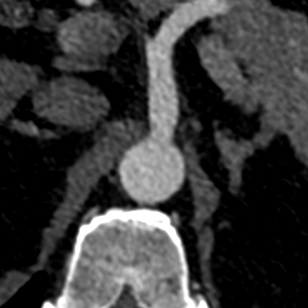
Axial CT angiography image of the aorta.
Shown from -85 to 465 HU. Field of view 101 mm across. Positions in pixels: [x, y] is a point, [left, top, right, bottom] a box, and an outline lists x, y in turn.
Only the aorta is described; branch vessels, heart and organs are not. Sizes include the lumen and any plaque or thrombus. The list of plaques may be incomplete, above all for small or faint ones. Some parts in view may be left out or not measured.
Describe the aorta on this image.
Aorta outline [155, 128, 168, 132, 168, 143, 181, 155, 183, 177, 163, 199, 139, 201, 122, 184, 120, 163, 133, 146, 146, 142]: normal, measuring 23 by 20 mm. Lumen: about 270 HU.